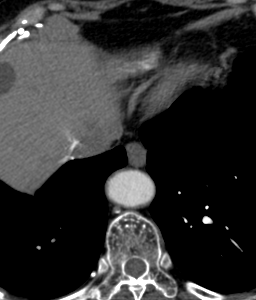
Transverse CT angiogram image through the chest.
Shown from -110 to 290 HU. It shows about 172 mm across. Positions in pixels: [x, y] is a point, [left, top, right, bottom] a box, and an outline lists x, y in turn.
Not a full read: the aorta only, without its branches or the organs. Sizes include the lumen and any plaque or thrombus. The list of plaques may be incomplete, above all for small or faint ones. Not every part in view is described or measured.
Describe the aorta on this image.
Descending thoracic aorta [109, 171, 152, 205]: not aneurysmal, dissected or narrowed, short axis about 24 mm (oblique cut).